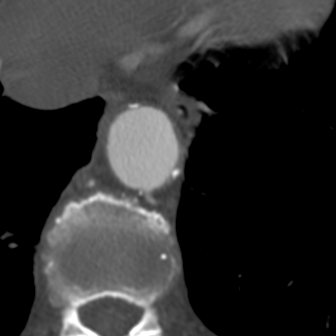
CT angiography of the aorta, axial slice.
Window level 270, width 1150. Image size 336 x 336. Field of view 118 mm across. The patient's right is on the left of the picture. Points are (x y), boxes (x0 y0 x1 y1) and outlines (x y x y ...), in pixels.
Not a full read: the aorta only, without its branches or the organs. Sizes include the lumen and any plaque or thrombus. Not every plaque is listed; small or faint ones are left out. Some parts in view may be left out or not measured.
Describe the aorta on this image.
Aorta (107 107 179 190): single lumen, without aneurysm or stenosis, 30 x 25 mm.